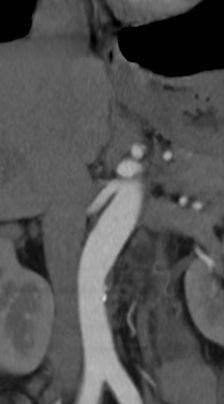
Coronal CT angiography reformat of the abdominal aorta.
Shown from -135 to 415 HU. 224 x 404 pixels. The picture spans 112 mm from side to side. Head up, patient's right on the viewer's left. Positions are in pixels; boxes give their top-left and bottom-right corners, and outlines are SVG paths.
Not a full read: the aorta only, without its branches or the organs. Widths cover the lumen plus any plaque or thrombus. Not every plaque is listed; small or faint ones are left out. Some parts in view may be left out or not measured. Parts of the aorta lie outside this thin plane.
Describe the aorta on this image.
Abdominal aorta outline M113 182L136 184L138 207L132 228L109 265L102 284L104 298L112 309L106 326L116 363L88 368L78 280L85 247L117 196Z: single lumen, without aneurysm or stenosis, up to about 15 mm wide on this picture. Non-calcified wall material: (x=107, y=311), near 50 HU.